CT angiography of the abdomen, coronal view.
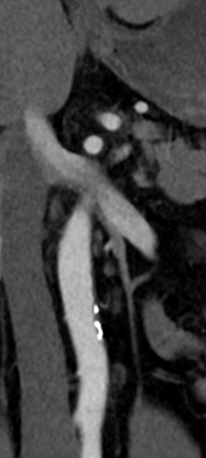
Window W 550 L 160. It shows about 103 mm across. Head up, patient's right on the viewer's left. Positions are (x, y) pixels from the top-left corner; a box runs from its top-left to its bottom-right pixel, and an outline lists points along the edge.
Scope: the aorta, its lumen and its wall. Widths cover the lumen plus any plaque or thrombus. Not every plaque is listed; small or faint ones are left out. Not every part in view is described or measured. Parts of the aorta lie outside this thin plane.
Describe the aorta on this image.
Abdominal aorta outline (77, 210) (85, 211) (88, 218) (91, 304) (98, 311) (92, 316) (92, 327) (102, 334) (98, 341) (106, 359) (105, 398) (98, 434) (85, 434) (75, 419) (82, 377) (78, 372) (77, 348) (66, 318) (59, 270) (61, 243): single lumen, without aneurysm or stenosis, greatest width here about 15 mm. Wall calcification: (96, 309); (99, 336).